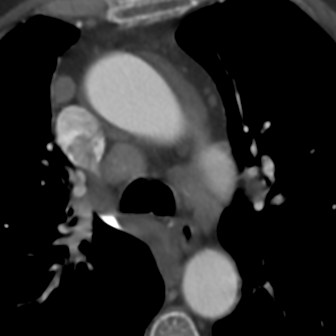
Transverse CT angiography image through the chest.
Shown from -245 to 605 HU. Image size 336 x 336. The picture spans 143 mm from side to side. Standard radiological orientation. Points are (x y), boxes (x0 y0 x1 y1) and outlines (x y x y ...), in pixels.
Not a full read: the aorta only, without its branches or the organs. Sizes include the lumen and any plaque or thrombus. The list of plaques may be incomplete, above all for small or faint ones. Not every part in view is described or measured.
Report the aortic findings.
Ascending aorta: (86 54 184 141)
- finding: not aneurysmal, dissected or narrowed
- size: short axis about 29 mm (oblique cut)
- lumen: about 350 HU
Descending aorta: (185 252 235 314)
- finding: no aneurysm, dissection or stenosis
- size: about 22 mm wide, cut at a slant